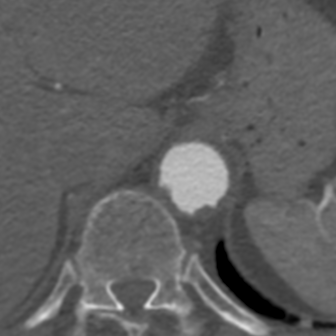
Transverse CT angiography image through the aorta.
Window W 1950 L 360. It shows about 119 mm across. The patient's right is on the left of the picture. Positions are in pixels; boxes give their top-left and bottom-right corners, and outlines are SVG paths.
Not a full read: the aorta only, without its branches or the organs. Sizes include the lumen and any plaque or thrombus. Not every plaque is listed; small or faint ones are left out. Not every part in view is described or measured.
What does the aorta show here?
[{"segment": "aorta", "location": "x1=156 y1=140 x2=233 y2=217", "finding": "single lumen, without aneurysm or stenosis", "size": "measuring 28 by 27 mm", "non-calcified wall material": "(x=165, y=196), on the right posterior side; (x=206, y=211), on the posterior side"}]